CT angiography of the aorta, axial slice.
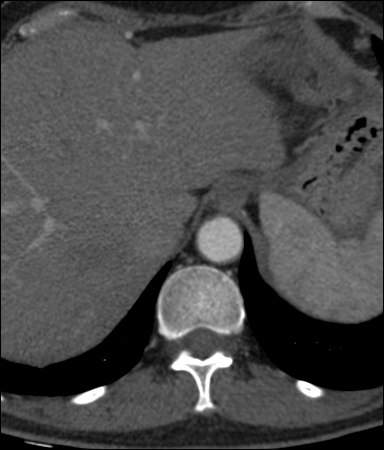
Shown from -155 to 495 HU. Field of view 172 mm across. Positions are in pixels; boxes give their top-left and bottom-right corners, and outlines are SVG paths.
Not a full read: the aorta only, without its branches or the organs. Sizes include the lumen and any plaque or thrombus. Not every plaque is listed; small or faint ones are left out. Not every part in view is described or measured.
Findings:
Aorta outline M216 218H229L237 226L240 234L239 251L225 260L208 258L198 245L201 227Z: no aneurysm, dissection or stenosis, diameter about 19 mm. Contrast-filled lumen: near 270 HU.
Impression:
No aneurysm, dissection or stenosis here.